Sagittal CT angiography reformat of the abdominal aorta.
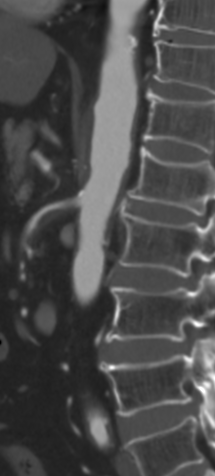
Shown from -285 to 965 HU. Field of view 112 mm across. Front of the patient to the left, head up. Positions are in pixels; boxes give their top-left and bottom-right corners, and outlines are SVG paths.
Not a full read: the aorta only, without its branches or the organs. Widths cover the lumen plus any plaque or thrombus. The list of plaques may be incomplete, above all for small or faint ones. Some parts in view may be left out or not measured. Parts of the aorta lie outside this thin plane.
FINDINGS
Aorta from the descending thoracic part to the abdominal part outline M111 0H146L130 31L136 36L132 64L140 71L139 92L128 166L104 230L108 245L100 282L93 296L82 301L73 278L80 235L76 196L91 175L85 164L91 156L98 73L111 29Z: single lumen, without aneurysm or stenosis, greatest width here about 20 mm. Non-calcified plaque or thrombus: (x=138, y=72), near 60 HU.
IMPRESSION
No aneurysm, dissection or stenosis here. Atherosclerosis, with non-calcified plaque or thrombus.